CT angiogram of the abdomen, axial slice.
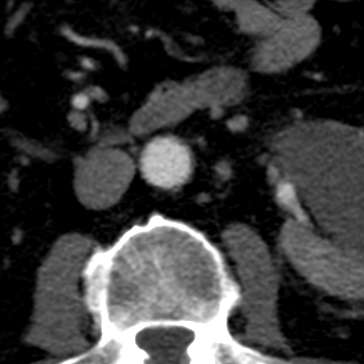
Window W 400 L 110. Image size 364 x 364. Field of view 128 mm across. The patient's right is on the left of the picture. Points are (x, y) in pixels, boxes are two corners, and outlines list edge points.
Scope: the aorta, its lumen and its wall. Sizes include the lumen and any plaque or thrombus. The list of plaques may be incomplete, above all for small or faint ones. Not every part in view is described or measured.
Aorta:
Abdominal aorta (142, 140)-(189, 184): single lumen, without aneurysm or stenosis, about 16 mm across. Patent lumen: near 200 HU.
Summary:
No aneurysm, dissection or stenosis here.